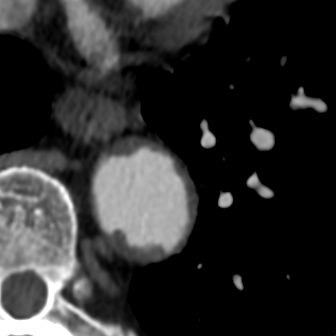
Axial CT angiogram image of the chest.
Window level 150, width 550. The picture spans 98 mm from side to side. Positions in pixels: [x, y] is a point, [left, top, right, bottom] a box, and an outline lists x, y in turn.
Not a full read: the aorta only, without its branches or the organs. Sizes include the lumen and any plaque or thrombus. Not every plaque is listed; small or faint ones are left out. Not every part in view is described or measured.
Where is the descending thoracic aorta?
[94, 140, 189, 261].
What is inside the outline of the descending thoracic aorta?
Patent lumen: near 250 HU. Non-calcified wall material: outline [129, 140, 147, 140, 160, 149, 152, 151, 140, 146, 129, 155, 110, 155, 110, 149], on the anterior side; outline [114, 230, 125, 235, 129, 246, 161, 246, 166, 255, 156, 261, 130, 258, 110, 240], along the posterior wall.
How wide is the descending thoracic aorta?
Short axis about 27 mm (oblique cut).
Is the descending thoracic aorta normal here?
Single lumen, without aneurysm or stenosis.